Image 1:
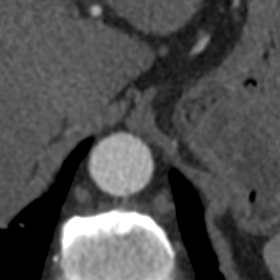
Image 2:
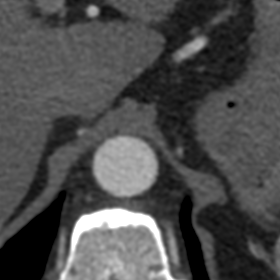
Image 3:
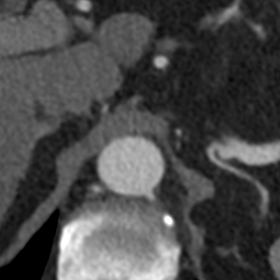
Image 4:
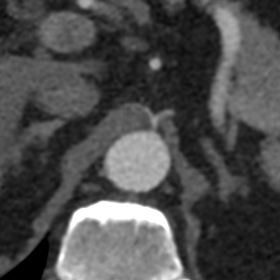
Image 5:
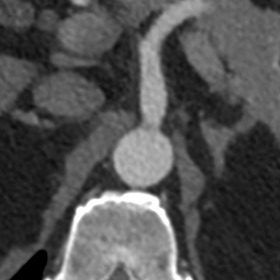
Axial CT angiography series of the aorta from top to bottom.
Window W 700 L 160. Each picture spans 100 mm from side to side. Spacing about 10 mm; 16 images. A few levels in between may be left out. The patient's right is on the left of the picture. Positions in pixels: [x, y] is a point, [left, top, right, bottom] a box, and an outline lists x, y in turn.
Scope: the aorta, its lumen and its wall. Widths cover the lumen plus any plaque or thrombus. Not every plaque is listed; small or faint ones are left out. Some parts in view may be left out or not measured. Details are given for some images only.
Image 5. Aorta [114, 128, 171, 185]: normal, 21 x 20 mm.
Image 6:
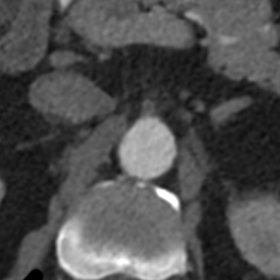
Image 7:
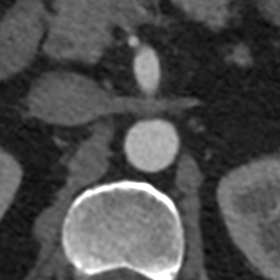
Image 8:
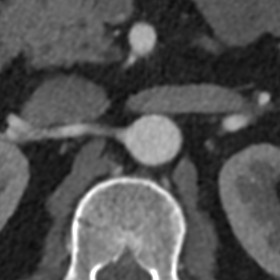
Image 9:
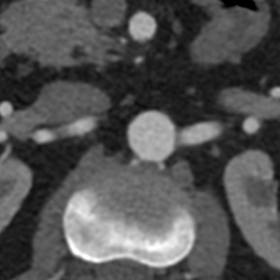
Image 7. Abdominal aorta [127, 122, 177, 170]: unremarkable, 18 x 18 mm.
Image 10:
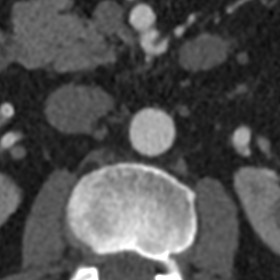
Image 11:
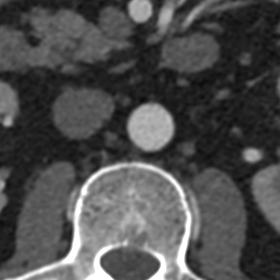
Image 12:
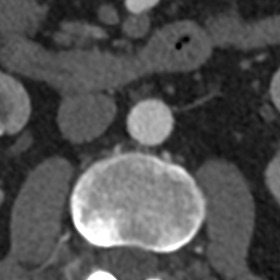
Image 10. Abdominal aorta [131, 111, 173, 153]: unremarkable, 16 x 15 mm.
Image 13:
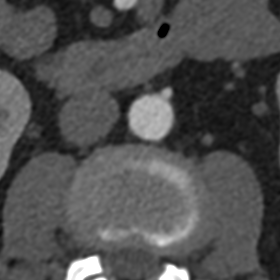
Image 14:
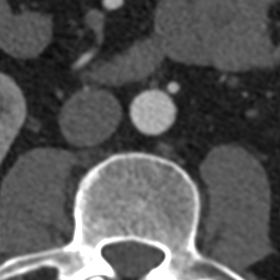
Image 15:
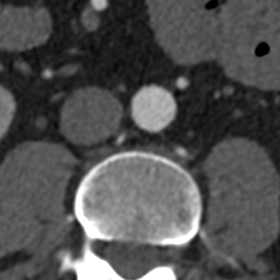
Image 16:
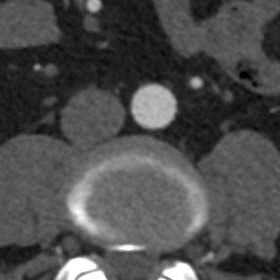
Image 14. Abdominal aorta [132, 92, 173, 132]: unremarkable, 15 x 15 mm.
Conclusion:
Normal aorta on these images.